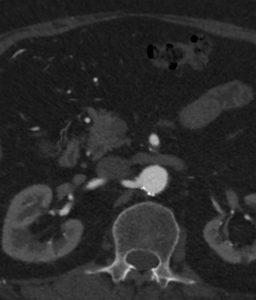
Axial CT angiography image of the abdomen.
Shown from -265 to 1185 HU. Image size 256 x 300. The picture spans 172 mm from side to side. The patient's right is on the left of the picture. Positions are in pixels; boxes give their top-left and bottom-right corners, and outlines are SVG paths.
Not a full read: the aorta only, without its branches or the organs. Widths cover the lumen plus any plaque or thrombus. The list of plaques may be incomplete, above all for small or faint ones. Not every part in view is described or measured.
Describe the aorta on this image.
Abdominal aorta: x1=136 y1=165 x2=168 y2=196
- finding: not aneurysmal, dissected or narrowed
- size: diameter about 21 mm
- wall calcification: (x=149, y=193), along the posterior wall